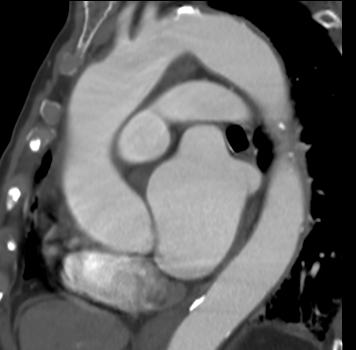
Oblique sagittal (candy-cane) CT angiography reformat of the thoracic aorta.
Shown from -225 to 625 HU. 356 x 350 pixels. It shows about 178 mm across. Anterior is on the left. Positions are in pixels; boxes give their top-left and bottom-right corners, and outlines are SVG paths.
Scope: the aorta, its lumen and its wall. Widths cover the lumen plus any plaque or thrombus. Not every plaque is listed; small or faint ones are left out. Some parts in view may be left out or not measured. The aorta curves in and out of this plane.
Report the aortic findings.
Aorta from the ascending part to the diaphragm x1=59 y1=5 x2=307 y2=349: no dissection or stenosis seen; the true width is hard to judge on this cut, only partly in this plane. Non-calcified plaque or thrombus: outline M252 220L259 221L257 228L251 239L241 249L240 243L247 238Z; outline M282 110L297 112L300 148L286 151L290 158L289 161H272L269 151L268 119H275L276 126L280 130H288L290 128L287 123L281 120Z; (x=301, y=234). Wall calcification: (x=183, y=9); (x=196, y=303); (x=281, y=125).